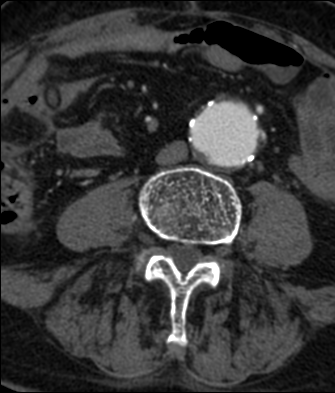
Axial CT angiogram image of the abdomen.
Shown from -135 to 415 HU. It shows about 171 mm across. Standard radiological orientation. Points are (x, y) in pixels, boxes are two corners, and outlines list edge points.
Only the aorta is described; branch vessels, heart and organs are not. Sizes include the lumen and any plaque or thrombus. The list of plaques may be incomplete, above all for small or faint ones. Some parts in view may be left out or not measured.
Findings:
Abdominal aorta (187, 101)-(258, 172): aneurysm, measuring 37 by 37 mm. Lumen: (225, 131). Non-calcified plaque or thrombus: outline (188, 141) (191, 141) (204, 157) (208, 156) (211, 164) (235, 166) (236, 169) (229, 172) (216, 172) (203, 167) (191, 153), along the right posterior wall, about 40 HU. Calcified plaque: (192, 122), along the right anterior wall; (210, 103), along the right anterior wall; (251, 158), along the left posterior wall; (254, 117), along the left anterior wall.
IMPRESSION
Aneurysm of the abdominal aorta. Calcified and non-calcified wall material.